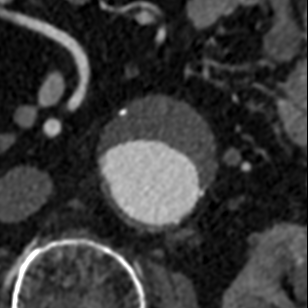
CT angiogram of the abdomen, axial slice.
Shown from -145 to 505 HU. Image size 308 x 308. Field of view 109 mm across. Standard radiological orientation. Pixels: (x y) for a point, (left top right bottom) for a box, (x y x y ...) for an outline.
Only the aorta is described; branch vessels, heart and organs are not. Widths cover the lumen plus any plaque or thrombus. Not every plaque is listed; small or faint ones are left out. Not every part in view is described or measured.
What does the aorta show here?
Abdominal aorta outline (153 96 172 96 185 102 206 123 212 136 214 171 204 194 178 222 145 222 130 217 118 205 111 184 103 173 101 136 107 123 119 111): aneurysm, measuring 45 by 40 mm. Patent lumen: (153 182), on the posterior side. Non-calcified plaque or thrombus: outline (153 96 172 96 182 100 210 130 214 171 203 189 198 186 196 167 181 152 165 143 141 139 101 152 101 136 107 123 114 116 124 117 131 104), on the anterior side, about 40 HU.